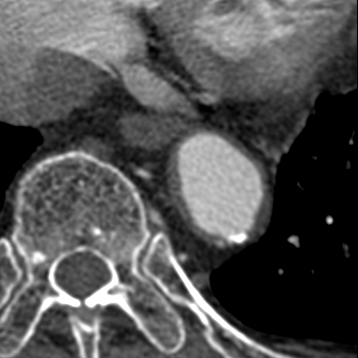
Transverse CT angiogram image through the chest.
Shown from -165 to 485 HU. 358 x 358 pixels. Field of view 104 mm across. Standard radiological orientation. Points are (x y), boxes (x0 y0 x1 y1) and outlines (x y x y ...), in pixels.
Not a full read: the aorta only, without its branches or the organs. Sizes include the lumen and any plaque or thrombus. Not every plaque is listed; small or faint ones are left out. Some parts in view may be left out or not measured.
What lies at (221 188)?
Patent lumen of the descending aorta.
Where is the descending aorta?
Outline (195 130 216 130 228 135 265 172 272 189 272 211 267 223 246 242 213 244 202 240 181 219 174 205 164 179 164 161 169 149).
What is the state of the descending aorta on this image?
No aneurysm, dissection or stenosis.
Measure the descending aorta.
About 28 mm wide, cut at a slant.
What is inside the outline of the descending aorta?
Patent lumen: (221 188), about 300 HU. Non-calcified plaque or thrombus: outline (176 142 180 143 177 172 182 198 194 224 209 234 219 234 218 244 202 240 181 219 174 205 164 179 164 161), on the right side; outline (263 175 272 189 272 211 267 223 249 239 247 230 254 223 263 196), along the left posterior wall. Wall calcification: (239 238), along the posterior wall.